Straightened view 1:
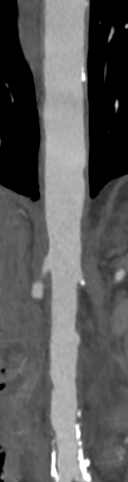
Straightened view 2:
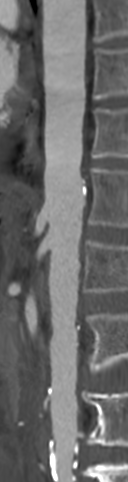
Straightened (curved planar) CT angiogram reformats of the aorta in two planes at right angles.
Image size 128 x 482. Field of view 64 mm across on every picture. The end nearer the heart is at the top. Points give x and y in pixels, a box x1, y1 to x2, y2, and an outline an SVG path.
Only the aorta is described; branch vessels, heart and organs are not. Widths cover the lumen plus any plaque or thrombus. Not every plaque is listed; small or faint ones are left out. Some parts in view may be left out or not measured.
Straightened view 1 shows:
Aorta from the descending thoracic part to the abdominal part: outline M45 0L87 5L79 223L84 280L75 292L74 379L80 413L75 421L88 466L85 477L73 481H53L51 473L53 290L45 265L50 242L42 184Z
- finding: not aneurysmal, dissected or narrowed
- size: up to about 20 mm wide on this picture
- wall calcification: (x=53, y=471); (x=79, y=413); (x=83, y=77); (x=83, y=464)
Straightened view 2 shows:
Aorta from the descending thoracic part to the abdominal part: outline M43 0H84L81 155L85 157L87 198L78 241L74 320L80 329L75 349L78 449L72 472L76 481H57L51 470L52 253L47 248L48 224L41 216L47 105Z
- finding: single lumen, without aneurysm or stenosis
- size: up to about 21 mm wide on this picture
- wall calcification: (x=52, y=463); (x=76, y=449); (x=84, y=190)
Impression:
No aneurysm, dissection or stenosis here. Atherosclerosis, with calcified plaque.